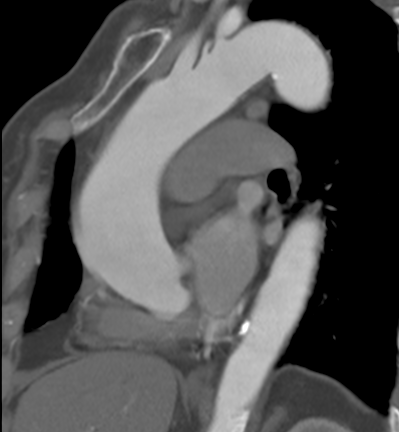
Oblique sagittal (candy-cane) CT angiogram reformat of the thoracic aorta.
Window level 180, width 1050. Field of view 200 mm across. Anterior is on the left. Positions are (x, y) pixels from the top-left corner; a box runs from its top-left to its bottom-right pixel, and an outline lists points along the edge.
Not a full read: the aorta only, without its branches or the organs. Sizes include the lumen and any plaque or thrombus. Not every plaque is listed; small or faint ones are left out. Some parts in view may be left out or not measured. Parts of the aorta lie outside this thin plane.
FINDINGS
Aorta from the ascending part to the arch outline (267, 22) (299, 29) (320, 50) (327, 72) (323, 98) (299, 106) (282, 96) (272, 76) (262, 76) (163, 162) (155, 184) (163, 238) (84, 238) (84, 189) (144, 92) (166, 79) (175, 64) (198, 64) (219, 39): single lumen, without dissection or stenosis; this cut does not show the true width, cut off-center by this plane. Wall calcification: (275, 76).
Aorta from the descending thoracic part to the diaphragm outline (306, 221) (312, 222) (317, 229) (306, 293) (256, 393) (246, 405) (247, 431) (210, 431) (229, 359) (244, 341) (240, 331) (258, 305) (262, 287) (271, 276) (280, 250) (294, 227): single lumen, without aneurysm or stenosis, cut off-center by this plane. Wall calcification: (245, 327).
Impression:
No dissection or stenosis here. Atherosclerosis, with aortic wall calcification.